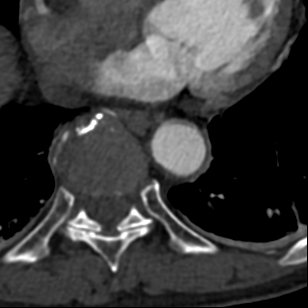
CT angiogram of the chest, axial slice.
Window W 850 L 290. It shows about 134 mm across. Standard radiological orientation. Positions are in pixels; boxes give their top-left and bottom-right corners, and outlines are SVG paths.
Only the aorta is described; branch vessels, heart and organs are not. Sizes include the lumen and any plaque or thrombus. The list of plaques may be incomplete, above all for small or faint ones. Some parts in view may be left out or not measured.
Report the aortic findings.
Descending aorta outline M163 122L188 123L201 134L205 155L201 165L193 173L176 175L154 159L151 140Z: single lumen, without aneurysm or stenosis, measuring 25 by 22 mm.